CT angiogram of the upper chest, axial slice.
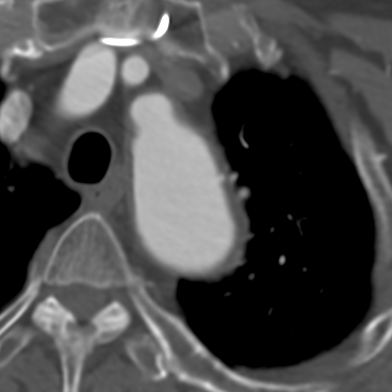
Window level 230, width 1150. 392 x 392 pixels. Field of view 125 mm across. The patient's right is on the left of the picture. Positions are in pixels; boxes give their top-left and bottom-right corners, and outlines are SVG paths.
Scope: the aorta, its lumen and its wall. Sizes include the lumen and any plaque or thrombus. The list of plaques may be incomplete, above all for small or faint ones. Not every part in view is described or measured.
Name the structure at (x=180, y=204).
Patent lumen of the aortic arch.
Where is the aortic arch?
Outline M142 95H159L172 103L174 116L206 141L220 174V185L233 221V244L216 266L203 272H182L156 259L144 245L135 225V124L131 104Z.
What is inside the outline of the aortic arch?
Patent lumen: about 460 HU.
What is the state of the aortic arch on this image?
Not aneurysmal, dissected or narrowed.
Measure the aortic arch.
Seen along its length, about 30 mm in width.